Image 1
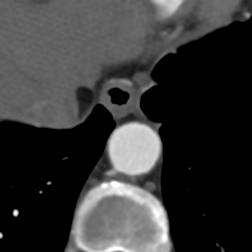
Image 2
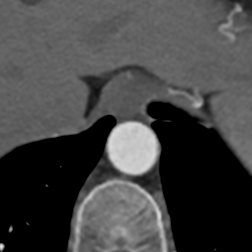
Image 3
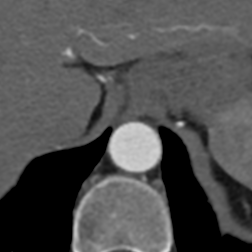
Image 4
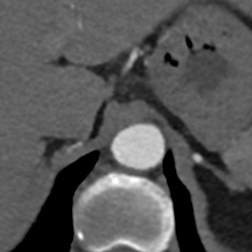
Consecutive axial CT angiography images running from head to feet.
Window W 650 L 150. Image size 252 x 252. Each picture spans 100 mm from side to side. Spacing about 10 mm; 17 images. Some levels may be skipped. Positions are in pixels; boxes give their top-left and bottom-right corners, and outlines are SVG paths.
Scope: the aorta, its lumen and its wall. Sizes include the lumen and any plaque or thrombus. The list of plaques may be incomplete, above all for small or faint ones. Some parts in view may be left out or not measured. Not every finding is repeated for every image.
Image 3. Aorta x1=111 y1=123 x2=159 y2=170: single lumen, without aneurysm or stenosis, about 20 mm across.
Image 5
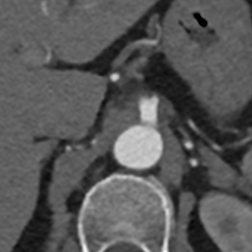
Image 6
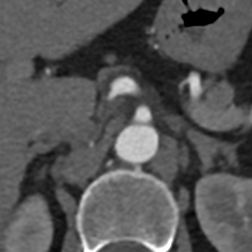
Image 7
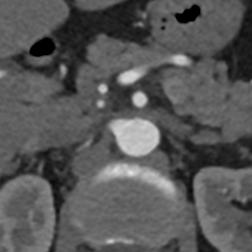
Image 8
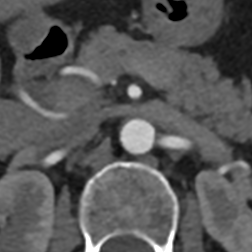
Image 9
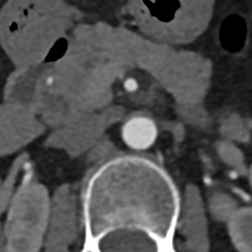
Image 7. Abdominal aorta x1=114 y1=120 x2=157 y2=155: not aneurysmal, dissected or narrowed, 18 x 14 mm.
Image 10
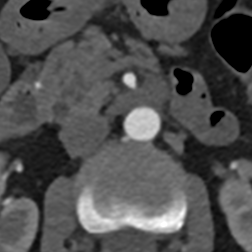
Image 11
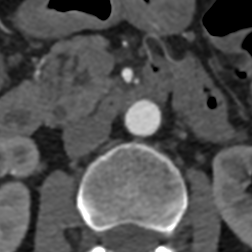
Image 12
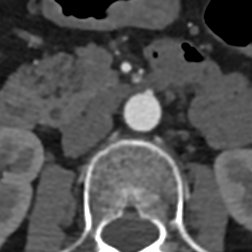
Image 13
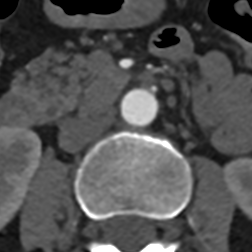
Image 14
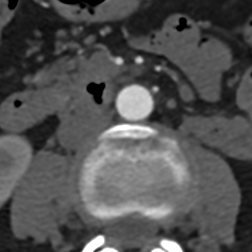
Image 12. Abdominal aorta x1=126 y1=95 x2=159 y2=129: not aneurysmal, dissected or narrowed, 14 x 14 mm.
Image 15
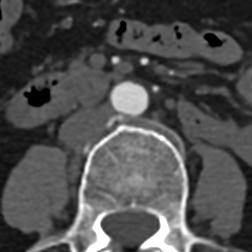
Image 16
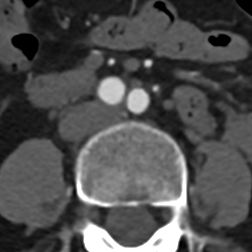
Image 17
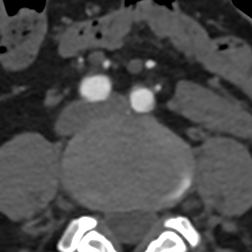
Image 17. Left iliac artery x1=131 y1=90 x2=150 y2=109: no aneurysm, dissection or stenosis, 9 x 8 mm.
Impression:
No aneurysm, dissection or stenosis on these images.